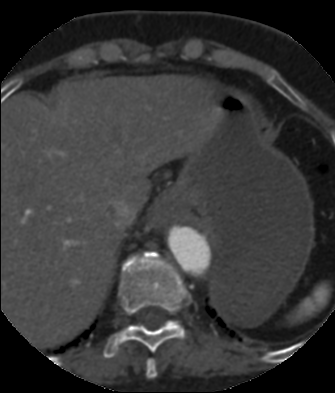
CT angiography of the aorta, axial slice.
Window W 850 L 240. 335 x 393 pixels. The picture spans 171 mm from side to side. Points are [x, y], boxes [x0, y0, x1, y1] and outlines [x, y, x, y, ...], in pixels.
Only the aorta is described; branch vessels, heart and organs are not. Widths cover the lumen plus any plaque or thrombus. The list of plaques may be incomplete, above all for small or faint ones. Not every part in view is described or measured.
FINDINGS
Aorta [165, 219, 210, 273]: not aneurysmal, dissected or narrowed, about 19 mm wide, cut at a slant. Non-calcified plaque or thrombus: outline [176, 219, 189, 220, 195, 227, 173, 226, 166, 236, 165, 229], on the right anterior side.
Impression:
No aneurysm, dissection or stenosis here. Atherosclerosis, with non-calcified plaque or thrombus.